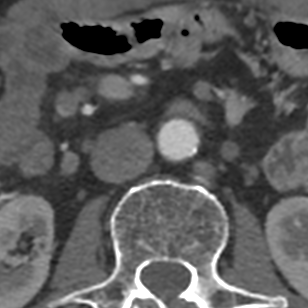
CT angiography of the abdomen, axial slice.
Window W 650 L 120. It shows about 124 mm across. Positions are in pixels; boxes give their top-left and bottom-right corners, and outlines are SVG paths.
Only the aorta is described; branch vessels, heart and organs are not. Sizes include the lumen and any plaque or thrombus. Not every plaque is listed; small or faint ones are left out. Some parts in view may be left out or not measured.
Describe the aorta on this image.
[{"segment": "abdominal aorta", "location": "outline M172 121H183L193 128L196 136V153L193 156L174 158L162 150L160 133Z", "finding": "not aneurysmal, dissected or narrowed", "size": "diameter about 16 mm", "lumen": "about 270 HU"}]